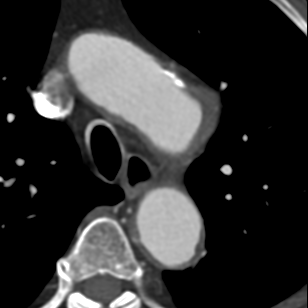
Axial CT angiography image of the upper chest.
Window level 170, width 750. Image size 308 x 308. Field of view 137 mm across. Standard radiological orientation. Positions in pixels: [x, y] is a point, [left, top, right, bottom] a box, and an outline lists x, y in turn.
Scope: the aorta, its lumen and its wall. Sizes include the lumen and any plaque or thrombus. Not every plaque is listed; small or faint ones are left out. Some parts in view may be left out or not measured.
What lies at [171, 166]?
Non-calcified wall material in the aortic arch.
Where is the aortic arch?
Outline [90, 33, 124, 39, 170, 66, 192, 88, 212, 90, 218, 97, 214, 127, 181, 174, 182, 191, 203, 230, 202, 248, 184, 266, 159, 266, 134, 241, 132, 222, 159, 176, 159, 162, 138, 132, 114, 125, 69, 72, 72, 42].
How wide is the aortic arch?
Seen along its length, about 33 mm in width.
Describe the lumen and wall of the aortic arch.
Patent lumen: [121, 78]; [168, 224]. Non-calcified wall material: outline [103, 110, 122, 118, 128, 126, 114, 123, 103, 114]; outline [137, 242, 146, 248, 156, 262, 152, 262, 138, 248]; outline [188, 88, 212, 90, 217, 95, 217, 120, 212, 131, 200, 144, 199, 150, 182, 168, 179, 177, 181, 188, 156, 186, 154, 182, 161, 175, 159, 162, 146, 140, 173, 154, 182, 153, 188, 147, 200, 126, 203, 114, 200, 104, 187, 92]. Wall calcification: [178, 82].
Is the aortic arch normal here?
Partly aneurysmal.